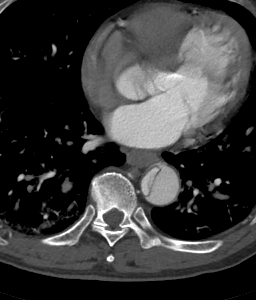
Axial CT angiography image of the chest.
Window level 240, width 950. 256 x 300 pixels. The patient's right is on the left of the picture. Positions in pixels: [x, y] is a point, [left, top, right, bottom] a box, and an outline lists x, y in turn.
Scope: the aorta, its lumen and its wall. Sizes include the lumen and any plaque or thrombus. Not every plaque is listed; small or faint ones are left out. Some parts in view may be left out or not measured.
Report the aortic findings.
[{"segment": "descending aorta", "location": "[141, 164, 178, 204]", "finding": "dissected, with a true and a false lumen", "true lumen": "outline [154, 167, 158, 167, 158, 171, 155, 174, 148, 194, 144, 195, 141, 190, 141, 181, 146, 173], along the right wall", "false lumen": "outline [162, 164, 166, 164, 176, 174, 178, 179, 178, 191, 172, 201, 164, 204, 155, 204, 148, 201, 147, 196, 149, 195, 156, 175, 161, 170, 160, 165], near 370 HU"}]